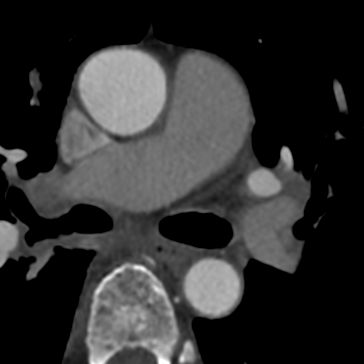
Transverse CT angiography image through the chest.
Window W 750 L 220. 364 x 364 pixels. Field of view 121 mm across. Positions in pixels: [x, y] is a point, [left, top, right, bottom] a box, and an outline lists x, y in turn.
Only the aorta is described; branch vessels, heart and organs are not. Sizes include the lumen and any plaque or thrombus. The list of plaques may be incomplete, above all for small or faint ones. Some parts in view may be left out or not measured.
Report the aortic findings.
Proximal ascending aorta outline [109, 49, 146, 53, 165, 74, 165, 103, 144, 130, 117, 134, 103, 128, 89, 114, 79, 96, 79, 75, 83, 67, 91, 57]: single lumen, without aneurysm or stenosis, diameter about 29 mm.
Descending aorta outline [204, 258, 227, 262, 239, 276, 237, 301, 221, 315, 202, 313, 184, 293, 188, 270]: single lumen, without aneurysm or stenosis, about 19 mm across.